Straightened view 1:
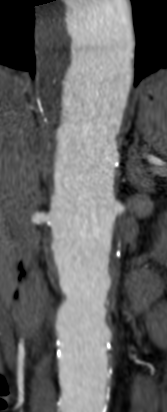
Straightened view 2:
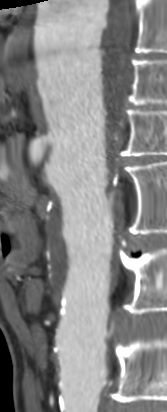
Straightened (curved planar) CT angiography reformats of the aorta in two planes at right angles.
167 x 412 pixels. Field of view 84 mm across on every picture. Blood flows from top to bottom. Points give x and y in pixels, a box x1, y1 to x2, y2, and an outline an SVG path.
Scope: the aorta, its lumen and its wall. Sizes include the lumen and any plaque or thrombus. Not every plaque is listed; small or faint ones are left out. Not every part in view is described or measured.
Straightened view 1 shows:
Aorta from the descending thoracic part to the abdominal part x1=34 y1=0 x2=134 y2=316: aneurysmal, up to about 48 mm wide on this picture. Contrast-filled lumen: (x=87, y=135), about 250 HU. Non-calcified plaque or thrombus: outline M46 228L52 232L50 247L57 268L60 289L65 296L62 301L53 287L50 274L54 271L48 268L46 254L48 243L44 236Z; outline M56 0L67 5L71 62L64 80H53L57 87L63 86V93L52 157L47 149L52 145L43 129L48 110L43 106L34 35L36 7Z; outline M116 216L119 217L122 236L119 238L118 255L116 256L118 273L115 280L117 284L113 290L114 293L110 295L111 298L108 299L107 291L111 285L108 260Z.
Abdominal aorta x1=55 y1=297 x2=114 y2=411: mild dilatation, up to about 27 mm wide on this picture. Non-calcified plaque or thrombus: (x=108, y=321).
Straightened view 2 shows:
Aorta from the descending thoracic part to the abdominal part x1=27 y1=0 x2=132 y2=310: aneurysmal, greatest width here about 47 mm. Contrast-filled lumen: (x=69, y=64). Non-calcified plaque or thrombus: (x=57, y=242); (x=115, y=60).
Abdominal aorta x1=52 y1=302 x2=113 y2=411: mildly dilated, up to about 27 mm wide on this picture. Non-calcified plaque or thrombus: (x=102, y=401); (x=108, y=359).
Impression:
Aneurysm of the descending aorta and abdominal aorta. Mild dilatation of the abdominal aorta. Non-calcified plaque or thrombus.